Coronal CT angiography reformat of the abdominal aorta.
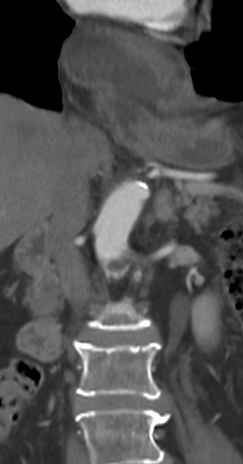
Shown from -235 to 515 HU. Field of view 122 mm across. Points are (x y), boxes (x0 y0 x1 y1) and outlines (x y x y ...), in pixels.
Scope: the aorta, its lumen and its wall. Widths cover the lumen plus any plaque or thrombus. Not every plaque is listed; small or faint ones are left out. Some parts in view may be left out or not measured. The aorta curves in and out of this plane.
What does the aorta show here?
[{"segment": "abdominal aorta", "location": "outline (133 181 142 181 148 187 148 194 140 202 137 215 126 234 126 247 122 250 122 254 116 258 101 259 96 249 95 224 109 197 125 183)", "finding": "not aneurysmal, dissected or narrowed", "size": "greatest width here about 16 mm", "calcified plaque": "(143 185)"}]